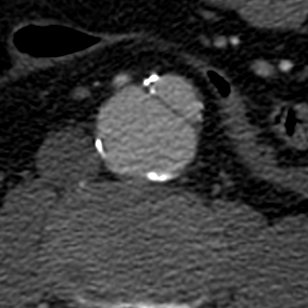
CT angiography of the abdomen, axial slice.
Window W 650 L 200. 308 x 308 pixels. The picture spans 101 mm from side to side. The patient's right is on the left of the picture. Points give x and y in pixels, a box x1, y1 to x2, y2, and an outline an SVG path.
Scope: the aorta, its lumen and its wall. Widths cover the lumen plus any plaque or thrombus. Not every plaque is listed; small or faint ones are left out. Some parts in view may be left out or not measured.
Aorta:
Abdominal aorta outline M157 72L183 76L200 91L206 103V129L192 159L179 174L157 184H136L120 178L105 165L97 151L95 126L101 107L109 99Z: dissected, with a true and a false lumen, 40 x 33 mm. True lumen: outline M166 75L179 76L190 86L194 100L202 103L197 115L187 118L158 96L154 84Z, on the left anterior side. False lumen: outline M126 87H140L148 98L157 99L177 117H183L193 129V154L172 176L153 171L146 176L120 174L102 157L107 151L105 137L98 135L100 116L105 112L103 107Z, about 190 HU. Non-calcified plaque or thrombus: (x=199, y=127), on the left side. Wall calcification: (x=98, y=144), along the right wall; (x=153, y=78), on the anterior side; (x=162, y=177), along the posterior wall.
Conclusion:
Dissection of the abdominal aorta. Aortic wall calcification.